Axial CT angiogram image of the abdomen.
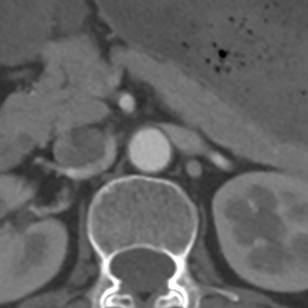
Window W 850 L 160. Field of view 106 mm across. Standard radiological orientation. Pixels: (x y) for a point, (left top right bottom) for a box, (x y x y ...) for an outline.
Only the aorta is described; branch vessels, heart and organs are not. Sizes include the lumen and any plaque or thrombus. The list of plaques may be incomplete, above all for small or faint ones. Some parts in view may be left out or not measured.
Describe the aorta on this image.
Abdominal aorta (130 129 168 169): single lumen, without aneurysm or stenosis, about 14 mm across.